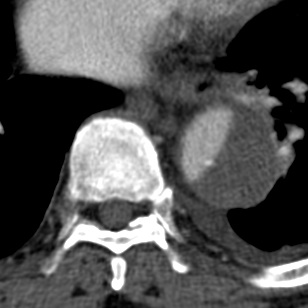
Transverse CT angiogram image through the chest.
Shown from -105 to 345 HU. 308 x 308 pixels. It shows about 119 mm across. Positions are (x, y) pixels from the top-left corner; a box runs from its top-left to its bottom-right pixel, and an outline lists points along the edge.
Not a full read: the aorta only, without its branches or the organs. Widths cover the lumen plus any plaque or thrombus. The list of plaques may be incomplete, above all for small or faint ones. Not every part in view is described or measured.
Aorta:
Descending thoracic aorta (184, 111)-(280, 206): dissection, with two lumens, diameter about 38 mm. True lumen: outline (209, 111) (228, 111) (227, 127) (218, 150) (213, 155) (208, 151) (203, 158) (200, 157) (201, 170) (189, 178) (184, 168) (184, 148) (189, 143) (186, 142) (186, 136), on the right anterior side, about 170 HU. False lumen: outline (248, 113) (261, 118) (279, 142) (279, 176) (273, 187) (254, 203) (245, 206) (212, 203) (193, 187) (192, 182) (202, 179) (236, 142), on the left posterior side, about 30 HU. Non-calcified plaque or thrombus: (235, 126), on the anterior side.
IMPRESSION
Dissection of the descending thoracic aorta.